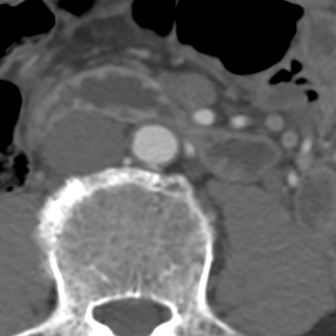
Transverse CT angiogram image through the abdomen.
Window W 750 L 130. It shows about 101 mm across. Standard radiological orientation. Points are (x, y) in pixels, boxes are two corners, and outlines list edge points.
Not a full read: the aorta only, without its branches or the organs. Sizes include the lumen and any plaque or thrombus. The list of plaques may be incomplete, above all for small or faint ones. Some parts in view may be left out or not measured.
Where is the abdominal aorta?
(134, 126)-(175, 161).
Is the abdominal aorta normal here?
No aneurysm, dissection or stenosis.
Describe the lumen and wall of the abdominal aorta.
Contrast-filled lumen: near 270 HU.
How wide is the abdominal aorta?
13 x 11 mm.